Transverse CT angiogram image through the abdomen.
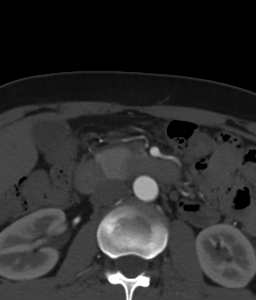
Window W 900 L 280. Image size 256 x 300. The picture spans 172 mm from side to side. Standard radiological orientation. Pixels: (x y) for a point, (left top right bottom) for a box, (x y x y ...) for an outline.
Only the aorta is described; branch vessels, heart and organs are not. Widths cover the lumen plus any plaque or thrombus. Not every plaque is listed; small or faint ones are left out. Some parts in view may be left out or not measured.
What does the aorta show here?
Abdominal aorta (133 176 157 200): single lumen, without aneurysm or stenosis, measuring 18 by 16 mm. Patent lumen: about 410 HU.